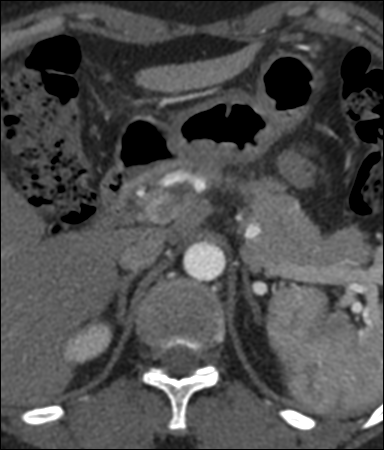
CT angiogram of the aorta, axial slice.
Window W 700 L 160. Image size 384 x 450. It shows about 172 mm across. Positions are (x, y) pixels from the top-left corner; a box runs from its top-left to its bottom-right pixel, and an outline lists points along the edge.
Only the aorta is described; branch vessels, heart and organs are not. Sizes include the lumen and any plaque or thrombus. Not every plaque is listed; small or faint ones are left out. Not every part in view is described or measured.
Findings:
Aorta (186, 245)-(222, 281): normal, about 17 mm across. Lumen: near 350 HU.
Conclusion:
Normal aorta here.